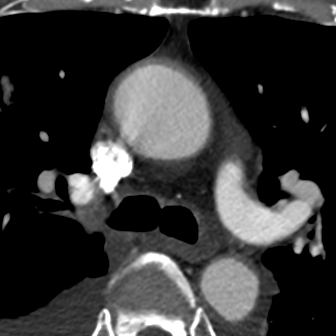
Transverse CT angiography image through the chest.
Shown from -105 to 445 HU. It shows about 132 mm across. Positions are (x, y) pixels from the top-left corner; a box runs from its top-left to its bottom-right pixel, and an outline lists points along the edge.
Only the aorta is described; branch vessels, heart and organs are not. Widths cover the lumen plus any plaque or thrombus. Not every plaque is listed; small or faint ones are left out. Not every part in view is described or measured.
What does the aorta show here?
[{"segment": "ascending aorta", "location": "outline (147, 65) (163, 65) (182, 74) (204, 98) (207, 135) (204, 142) (190, 154) (176, 158) (147, 156) (137, 144) (130, 144) (121, 135) (120, 120) (116, 115) (116, 93) (129, 75)", "finding": "borderline calibre; not dissected or narrowed", "size": "about 37 mm across"},
{"segment": "descending aorta", "location": "outline (223, 259) (239, 262) (256, 279) (253, 305) (241, 317) (234, 319) (227, 319) (203, 292) (206, 270)", "finding": "single lumen, without aneurysm or stenosis", "size": "measuring 24 by 20 mm", "contrast-filled lumen": "about 240 HU"}]